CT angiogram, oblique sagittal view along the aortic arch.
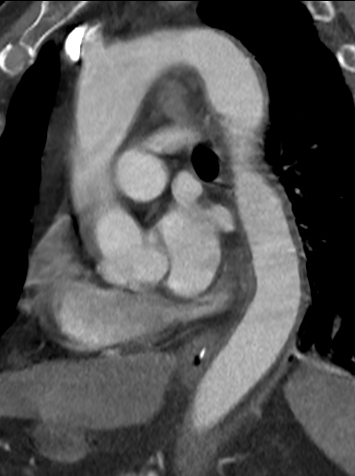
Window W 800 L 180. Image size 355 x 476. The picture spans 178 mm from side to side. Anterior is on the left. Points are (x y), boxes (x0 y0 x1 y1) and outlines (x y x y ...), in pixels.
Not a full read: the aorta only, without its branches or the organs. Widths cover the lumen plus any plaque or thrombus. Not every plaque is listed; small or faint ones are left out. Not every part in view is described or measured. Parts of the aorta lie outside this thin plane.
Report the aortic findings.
Aorta from the ascending part to the descending thoracic part (73 30 306 430): mildly dilated in the descending part, up to about 32 mm wide on this picture. Non-calcified wall material: (251 260); outline (252 272 256 275 256 291 247 310 242 313 241 309 246 303 245 296 249 293); outline (261 85 265 86 268 97 268 118 259 143 264 157 262 162 285 198 304 258 306 293 300 315 297 314 301 293 296 248 281 201 247 163 251 137 263 114).